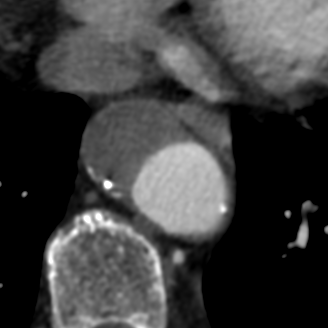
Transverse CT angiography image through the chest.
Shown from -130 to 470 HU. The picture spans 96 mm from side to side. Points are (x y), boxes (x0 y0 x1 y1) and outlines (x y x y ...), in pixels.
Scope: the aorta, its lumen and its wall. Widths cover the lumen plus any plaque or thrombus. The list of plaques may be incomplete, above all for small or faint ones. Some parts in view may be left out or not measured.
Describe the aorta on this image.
Descending aorta (86 102 225 232): dissected segment, about 29 mm wide, cut at a slant. True lumen: outline (189 142 201 145 216 162 225 199 214 203 220 215 209 229 170 232 139 208 132 197 132 187 148 157 167 145), along the left posterior wall, near 300 HU. Non-calcified wall material: outline (123 102 154 102 162 106 187 138 186 142 167 144 148 156 129 196 112 188 107 176 95 174 88 162 88 134 93 125), on the right anterior side. Calcified plaque: (107 184), on the right side; (222 209), on the left posterior side.